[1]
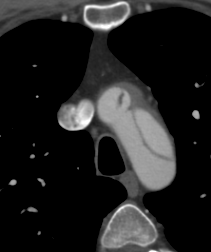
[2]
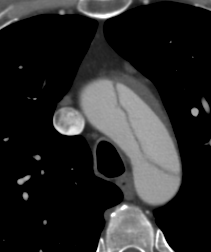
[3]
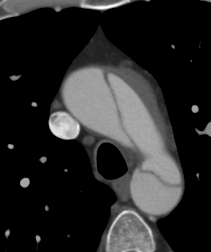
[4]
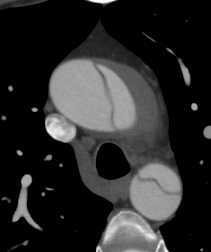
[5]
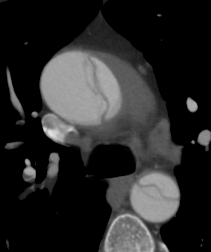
Axial CT series of the aorta from top to bottom.
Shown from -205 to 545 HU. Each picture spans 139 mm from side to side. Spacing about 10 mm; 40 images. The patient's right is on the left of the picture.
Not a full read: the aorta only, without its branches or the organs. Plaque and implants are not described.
Images 1-5 pass through the ascending aorta, aortic arch and descending aorta.
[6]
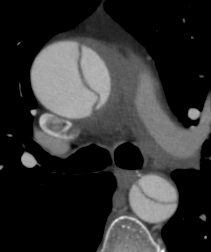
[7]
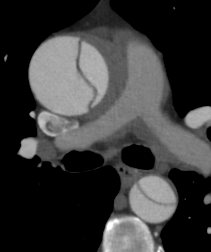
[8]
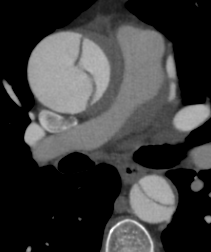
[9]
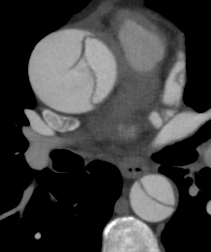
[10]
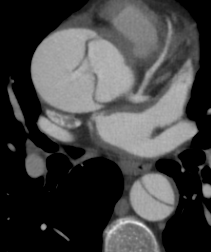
Images 6-10 pass through the ascending aorta and descending aorta.
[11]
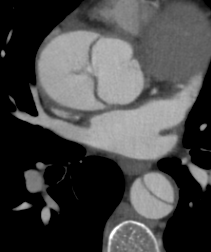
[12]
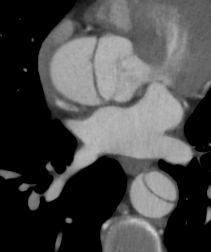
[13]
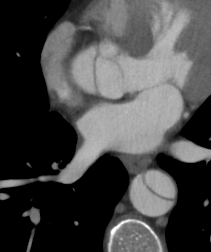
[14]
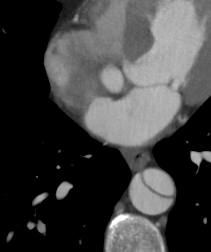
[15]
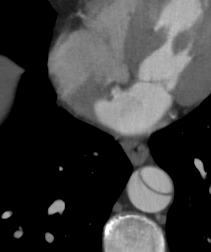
Images 11-15 pass through the ascending aorta and descending aorta.
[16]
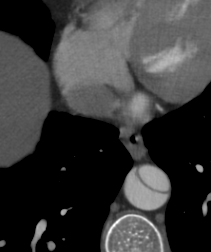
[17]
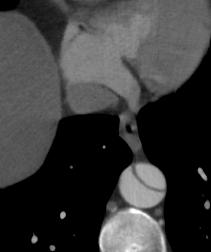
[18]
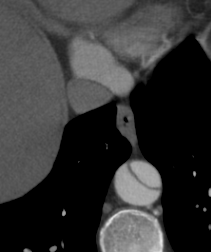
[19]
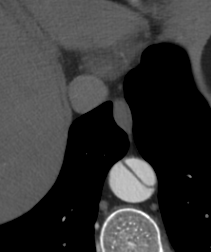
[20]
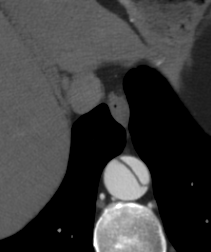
Images 16 to 20: descending aorta.
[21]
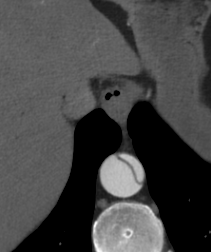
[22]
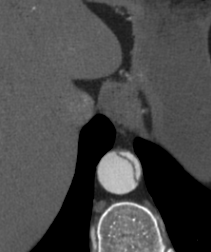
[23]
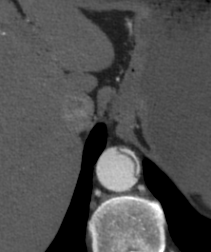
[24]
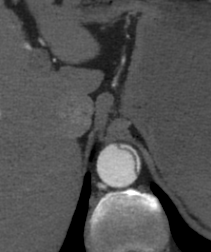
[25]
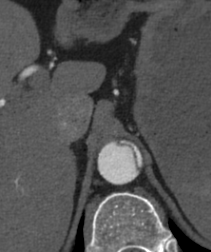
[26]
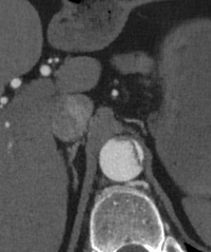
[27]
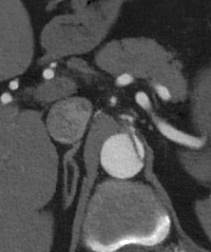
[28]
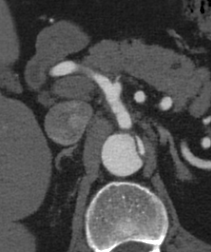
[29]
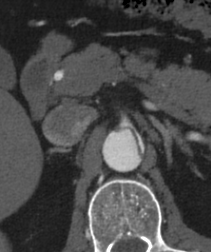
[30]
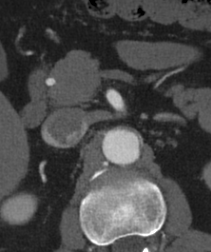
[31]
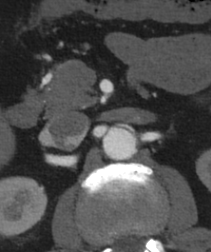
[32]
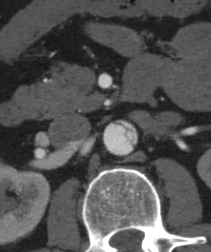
Images 30-32 pass through the abdominal aorta.
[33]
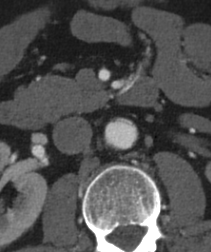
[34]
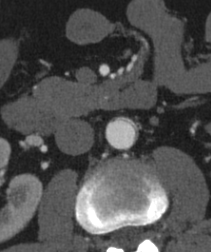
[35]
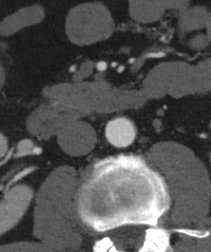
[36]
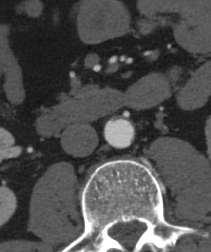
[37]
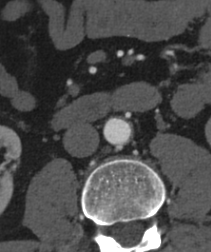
Images 33 to 37: abdominal aorta.
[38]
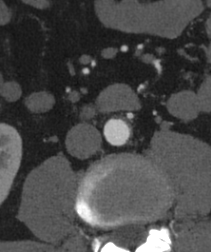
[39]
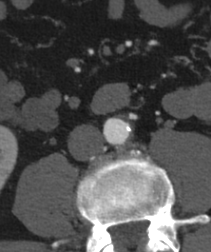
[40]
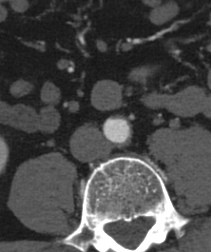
Images 38-40 pass through the abdominal aorta and aortic bifurcation.
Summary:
This is an arterial-phase CT angiogram. Taken as a whole, the scan shows an untreated aortic dissection.